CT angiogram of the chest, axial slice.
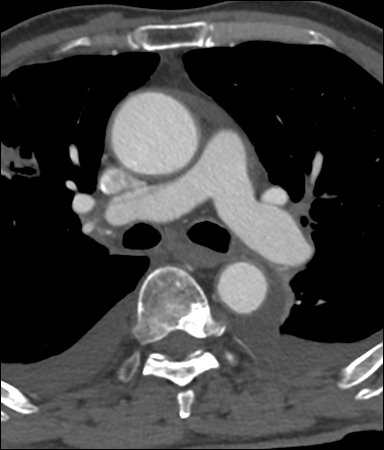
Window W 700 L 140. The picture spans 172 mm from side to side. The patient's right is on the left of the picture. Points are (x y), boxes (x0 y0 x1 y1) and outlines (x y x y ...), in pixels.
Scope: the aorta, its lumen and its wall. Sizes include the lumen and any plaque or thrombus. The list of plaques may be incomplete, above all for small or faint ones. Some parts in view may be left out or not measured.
FINDINGS
Ascending aorta (113 93 195 173): slightly wide (borderline), with no dissection or stenosis, measuring 38 by 36 mm.
Descending thoracic aorta (219 263 264 311): single lumen, without aneurysm or stenosis, 22 x 20 mm. Patent lumen: about 310 HU.
Conclusion:
Borderline calibre of the ascending aorta.